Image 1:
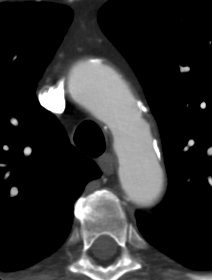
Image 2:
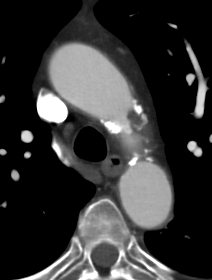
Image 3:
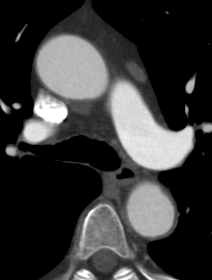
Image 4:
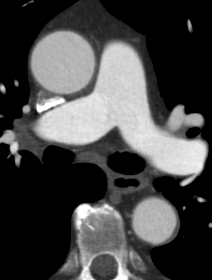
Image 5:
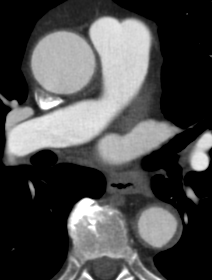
CT of the aorta, axial stack going downward.
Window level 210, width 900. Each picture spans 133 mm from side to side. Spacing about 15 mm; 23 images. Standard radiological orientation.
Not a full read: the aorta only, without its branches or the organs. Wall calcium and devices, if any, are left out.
Images 1 to 5: ascending aorta, aortic arch and descending aorta.
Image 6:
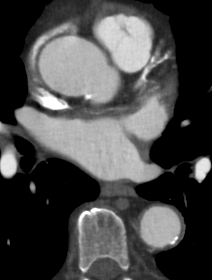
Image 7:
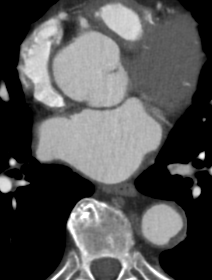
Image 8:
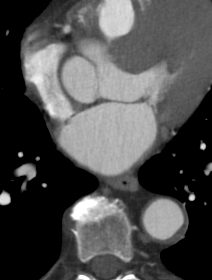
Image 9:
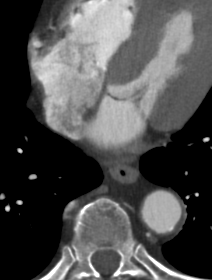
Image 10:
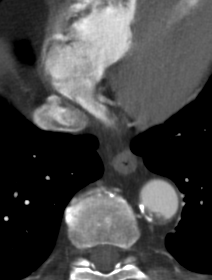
Images 6 to 10: ascending aorta and descending aorta.
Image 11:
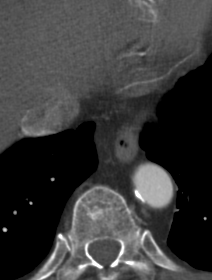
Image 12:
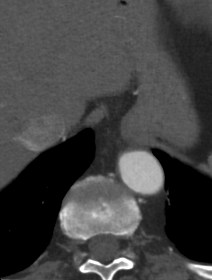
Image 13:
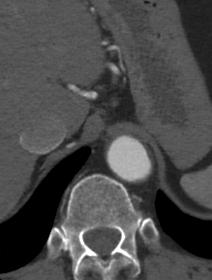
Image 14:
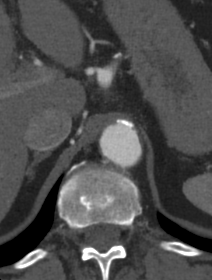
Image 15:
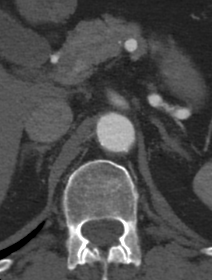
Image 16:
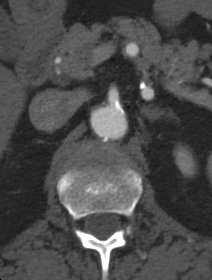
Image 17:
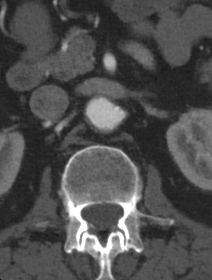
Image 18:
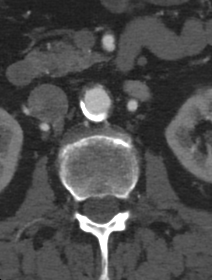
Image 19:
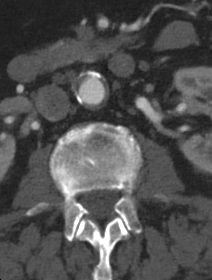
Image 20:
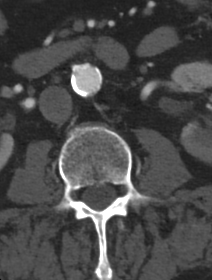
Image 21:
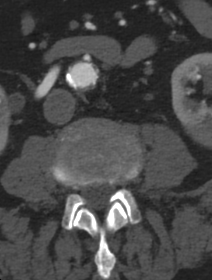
Images 18 to 21: abdominal aorta.
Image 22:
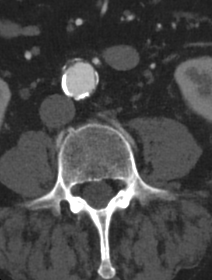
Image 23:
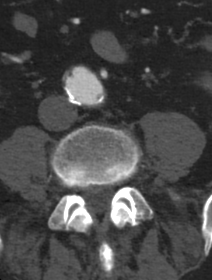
Images 22 to 23: abdominal aorta.
Impression:
This is an arterial-phase CT angiogram. The aortic blood measures about 390 HU. No aneurysm or dissection; normal aorta or age-related change in a patient over 70.